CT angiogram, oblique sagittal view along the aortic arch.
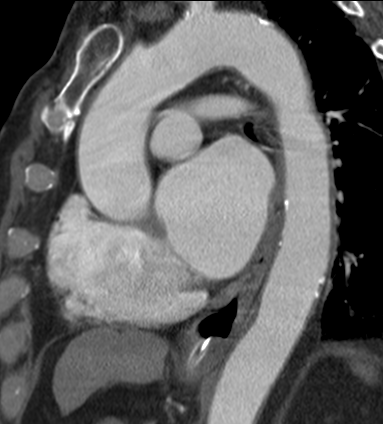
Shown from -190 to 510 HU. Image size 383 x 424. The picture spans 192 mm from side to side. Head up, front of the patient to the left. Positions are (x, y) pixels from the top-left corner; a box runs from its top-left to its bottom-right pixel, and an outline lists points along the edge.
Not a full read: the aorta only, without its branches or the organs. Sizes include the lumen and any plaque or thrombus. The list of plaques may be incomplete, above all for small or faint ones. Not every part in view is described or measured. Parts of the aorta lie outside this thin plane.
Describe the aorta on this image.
Aorta from the ascending part to the diaphragm: (77, 1)-(336, 423)
- finding: mildly dilated in the descending part
- size: greatest width here about 32 mm
- non-calcified plaque or thrombus: outline (259, 295) (261, 301) (259, 309) (255, 310) (257, 314) (255, 322) (243, 338) (234, 345) (235, 336) (239, 329) (244, 327) (245, 317); (279, 144); outline (328, 140) (332, 142) (330, 149) (333, 156) (333, 173) (336, 175) (335, 219) (333, 222) (335, 235) (332, 255) (328, 251) (331, 227) (330, 184) (326, 157)
- calcified plaque: (187, 13); (261, 21); (286, 202)